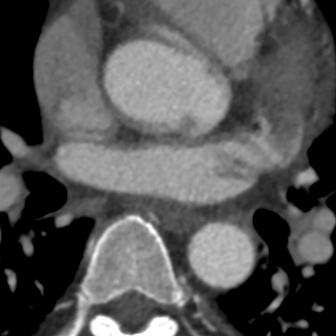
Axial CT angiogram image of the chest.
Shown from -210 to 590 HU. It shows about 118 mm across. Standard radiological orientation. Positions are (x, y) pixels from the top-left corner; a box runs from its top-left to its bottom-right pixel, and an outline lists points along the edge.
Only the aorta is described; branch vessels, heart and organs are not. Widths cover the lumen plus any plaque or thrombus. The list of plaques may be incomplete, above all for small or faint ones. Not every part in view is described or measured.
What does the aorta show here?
Ascending aorta (104, 41)-(224, 131): single lumen, without dissection or stenosis; this cut does not show the true width, about 29 mm wide, cut at a slant. Contrast-filled lumen: near 310 HU.
Descending aorta (189, 223)-(253, 285): normal, measuring 23 by 22 mm.